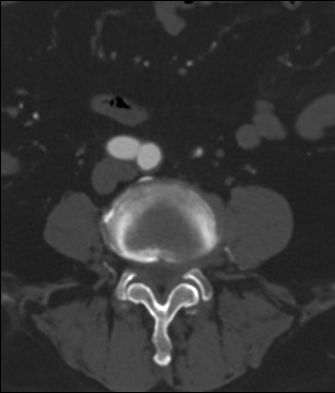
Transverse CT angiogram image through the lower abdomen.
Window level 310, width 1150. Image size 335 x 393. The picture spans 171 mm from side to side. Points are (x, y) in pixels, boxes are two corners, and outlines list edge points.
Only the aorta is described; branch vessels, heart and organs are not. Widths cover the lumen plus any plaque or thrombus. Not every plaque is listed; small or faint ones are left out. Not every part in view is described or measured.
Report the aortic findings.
Left iliac artery: (148, 156)
- finding: no dissection or stenosis seen